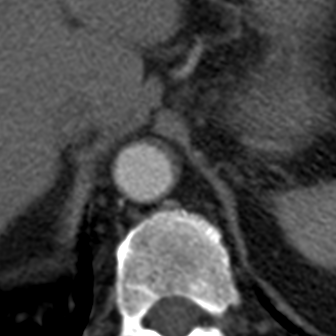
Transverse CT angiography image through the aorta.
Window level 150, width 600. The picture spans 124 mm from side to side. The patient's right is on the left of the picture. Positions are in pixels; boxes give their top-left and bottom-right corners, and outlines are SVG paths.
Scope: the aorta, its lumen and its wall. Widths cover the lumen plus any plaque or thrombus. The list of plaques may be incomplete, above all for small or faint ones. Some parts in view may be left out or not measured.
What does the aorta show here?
Aorta x1=116 y1=141 x2=175 y2=200: not aneurysmal, dissected or narrowed, 23 x 21 mm. Patent lumen: near 210 HU.